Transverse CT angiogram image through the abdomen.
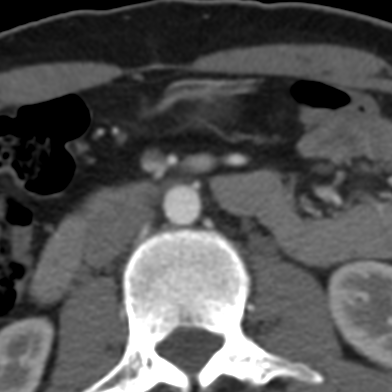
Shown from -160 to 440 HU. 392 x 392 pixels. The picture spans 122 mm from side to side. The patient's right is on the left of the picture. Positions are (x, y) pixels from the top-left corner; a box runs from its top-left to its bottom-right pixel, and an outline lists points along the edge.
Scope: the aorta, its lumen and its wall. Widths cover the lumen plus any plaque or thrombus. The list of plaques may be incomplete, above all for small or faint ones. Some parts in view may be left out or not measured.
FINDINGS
Abdominal aorta (166, 187)-(197, 223): unremarkable, measuring 12 by 10 mm. Contrast-filled lumen: near 280 HU.
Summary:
Normal aorta here.